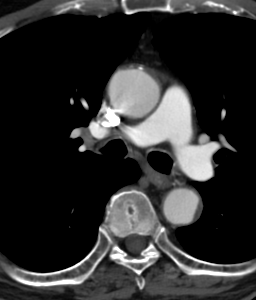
Axial CT angiography image of the chest.
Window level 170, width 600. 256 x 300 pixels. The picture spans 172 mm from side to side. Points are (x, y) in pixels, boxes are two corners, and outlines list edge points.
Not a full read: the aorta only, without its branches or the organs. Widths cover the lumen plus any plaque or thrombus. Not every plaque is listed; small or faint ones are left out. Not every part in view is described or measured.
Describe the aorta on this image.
[{"segment": "ascending aorta", "location": "outline (127, 62) (135, 62) (149, 68) (155, 74) (160, 84) (160, 92) (157, 101) (149, 111) (141, 116) (118, 113) (111, 104) (109, 86) (112, 75) (120, 65)", "finding": "borderline calibre; not dissected or narrowed", "size": "37 x 35 mm", "patent lumen": "near 280 HU", "non-calcified plaque or thrombus": "outline (127, 62) (132, 62) (133, 65) (138, 65) (138, 67) (121, 70) (116, 69), on the anterior side; outline (145, 66) (155, 74) (160, 84) (159, 87) (157, 83) (143, 71) (142, 69), on the left anterior side"},
{"segment": "descending aorta", "location": "outline (178, 185) (186, 185) (193, 188) (199, 194) (202, 201) (202, 209) (199, 216) (193, 222) (186, 225) (178, 225) (171, 222) (165, 216) (162, 209) (162, 201) (165, 194) (171, 188)", "finding": "single lumen, without aneurysm or stenosis", "size": "27 x 27 mm", "patent lumen": "(180, 206)", "non-calcified plaque or thrombus": "(198, 211), on the left side, about 50 HU"}]